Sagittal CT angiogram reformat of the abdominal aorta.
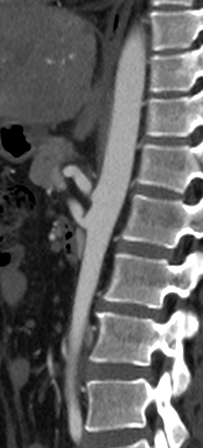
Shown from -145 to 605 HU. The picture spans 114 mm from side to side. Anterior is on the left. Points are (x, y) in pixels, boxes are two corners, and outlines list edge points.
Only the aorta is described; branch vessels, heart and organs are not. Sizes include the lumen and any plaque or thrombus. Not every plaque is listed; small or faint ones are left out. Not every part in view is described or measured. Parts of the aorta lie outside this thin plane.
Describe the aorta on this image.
Aorta from the diaphragm to the abdominal part: outline (130, 33) (142, 33) (144, 63) (133, 169) (129, 170) (123, 205) (100, 260) (99, 280) (88, 302) (78, 351) (70, 355) (75, 298) (85, 258) (83, 244) (88, 236) (82, 220) (91, 209) (104, 167) (115, 82)
- finding: normal
- size: greatest width here about 16 mm